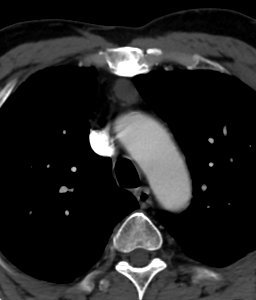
Axial CT angiogram image of the upper chest.
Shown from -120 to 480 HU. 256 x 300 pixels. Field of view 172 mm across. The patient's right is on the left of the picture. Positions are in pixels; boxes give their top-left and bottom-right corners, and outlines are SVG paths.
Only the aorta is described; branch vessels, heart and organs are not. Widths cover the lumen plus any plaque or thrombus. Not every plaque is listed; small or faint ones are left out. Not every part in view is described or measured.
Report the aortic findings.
Aortic arch: outline M132 112L150 118L159 124L167 133L181 158L189 185L188 199L182 206L167 208L159 200L151 187L147 175L117 137V132L115 130L117 121Z
- finding: single lumen, without aneurysm or stenosis
- size: seen along its length, about 28 mm in width